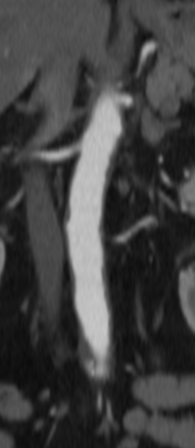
CT angiography of the abdomen, coronal view.
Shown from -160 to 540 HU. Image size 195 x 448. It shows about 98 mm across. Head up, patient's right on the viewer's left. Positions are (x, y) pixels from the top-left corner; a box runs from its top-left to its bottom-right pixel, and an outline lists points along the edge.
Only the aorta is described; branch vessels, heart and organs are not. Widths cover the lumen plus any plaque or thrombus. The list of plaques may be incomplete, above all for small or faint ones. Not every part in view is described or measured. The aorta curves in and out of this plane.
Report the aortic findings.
Abdominal aorta outline (107, 95) (123, 98) (115, 105) (121, 128) (103, 172) (97, 226) (107, 337) (114, 349) (112, 366) (115, 369) (92, 382) (82, 367) (78, 347) (79, 338) (87, 336) (76, 304) (76, 274) (68, 222) (83, 138) (93, 122) (99, 100): single lumen, without aneurysm or stenosis, cut off-center by this plane. Non-calcified wall material: (86, 350), about 60 HU.